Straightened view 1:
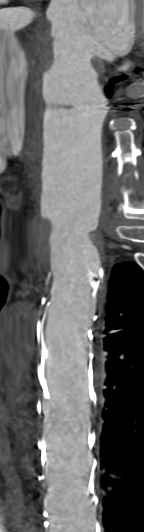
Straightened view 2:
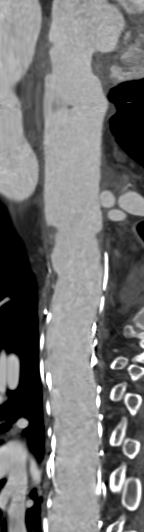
Straightened (curved planar) CT angiogram reformats of the aorta in two planes at right angles.
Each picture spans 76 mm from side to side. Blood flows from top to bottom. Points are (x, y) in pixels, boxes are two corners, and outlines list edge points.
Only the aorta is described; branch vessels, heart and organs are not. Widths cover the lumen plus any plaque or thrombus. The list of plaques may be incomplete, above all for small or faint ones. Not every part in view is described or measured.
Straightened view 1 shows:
Aorta from the ascending part to the descending thoracic part outline (51, 0) (95, 0) (102, 35) (117, 53) (112, 60) (90, 60) (108, 107) (100, 133) (97, 220) (106, 255) (97, 531) (45, 531) (49, 514) (41, 458) (46, 443) (37, 425) (45, 417) (39, 373) (47, 356) (38, 339) (33, 246) (43, 184) (47, 103) (42, 78) (54, 61) (46, 14): mildly dilated in the descending part. Non-calcified plaque or thrombus: outline (39, 215) (49, 220) (51, 226) (49, 233) (50, 270) (47, 272) (43, 270) (43, 281) (36, 278) (34, 264) (36, 261) (33, 259) (34, 227); outline (104, 286) (105, 304) (99, 318) (104, 333) (104, 355) (99, 359) (104, 367) (99, 390) (103, 402) (96, 434) (89, 419) (91, 405) (98, 405) (91, 341) (92, 323) (98, 317) (96, 294); outline (97, 227) (100, 228) (101, 237) (105, 242) (105, 267) (101, 264) (98, 250) (92, 242) (95, 238) (91, 232). Bright stent struts ring the lumen.
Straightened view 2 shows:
Aorta from the ascending part to the descending thoracic part (41, 0)-(109, 531): wider than usual in the descending part, greatest width here about 33 mm. Non-calcified plaque or thrombus: (47, 242); (48, 295). A stent is in place; its struts show as bright spots around the lumen.
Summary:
Mild dilatation of the descending aorta. Atherosclerosis, with non-calcified plaque or thrombus.